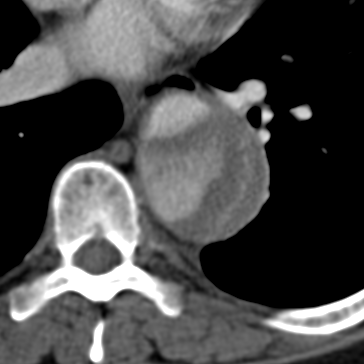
CT angiogram of the chest, axial slice.
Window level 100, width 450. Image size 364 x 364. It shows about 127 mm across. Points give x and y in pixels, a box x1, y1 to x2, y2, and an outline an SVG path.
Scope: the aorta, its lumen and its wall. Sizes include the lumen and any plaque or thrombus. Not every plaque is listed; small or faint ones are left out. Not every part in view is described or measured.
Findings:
Descending thoracic aorta x1=140 y1=93 x2=266 y2=239: dissection, measuring 52 by 43 mm. True lumen: outline M177 93L204 100L210 106L208 115L171 136L147 138L152 108L162 98Z, on the right anterior side. False lumen: outline M209 149L214 150L215 159L205 164L214 176L205 183L197 206L181 218L164 220L146 191L152 175L142 176L141 159L154 161L160 177L171 168L185 173L184 157L191 152L196 154L193 162L198 158L205 162Z, on the right posterior side, near 130 HU. Non-calcified wall material: outline M212 106L253 130L266 183L260 205L240 228L198 239L165 222L198 206L206 183L219 174L221 152L210 145L202 156L191 149L182 158L171 155L158 176L162 159L148 160L143 150L147 139L183 131Z, on the left side.
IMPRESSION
Dissection of the descending thoracic aorta.